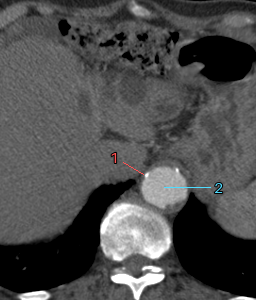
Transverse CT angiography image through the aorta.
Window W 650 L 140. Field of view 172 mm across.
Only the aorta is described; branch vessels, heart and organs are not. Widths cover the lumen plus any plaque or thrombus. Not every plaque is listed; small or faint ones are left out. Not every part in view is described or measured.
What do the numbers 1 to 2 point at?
1. Wall calcification in the aorta.
2. Lumen of the aorta.
Mild dilatation of the aorta. Calcified plaque.